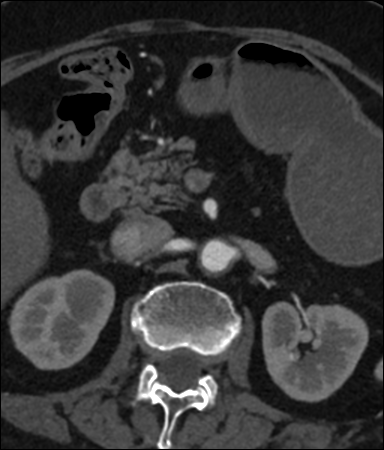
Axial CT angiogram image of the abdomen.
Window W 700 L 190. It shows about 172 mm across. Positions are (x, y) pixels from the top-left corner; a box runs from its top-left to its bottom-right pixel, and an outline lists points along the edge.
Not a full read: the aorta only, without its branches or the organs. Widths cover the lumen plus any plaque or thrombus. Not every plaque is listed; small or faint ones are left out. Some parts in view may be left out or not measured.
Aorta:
Abdominal aorta outline (207, 239) (223, 239) (234, 249) (230, 267) (218, 275) (204, 272) (198, 264) (198, 248): single lumen, without aneurysm or stenosis, about 17 mm across. Contrast-filled lumen: outline (210, 240) (219, 240) (234, 249) (234, 256) (221, 270) (208, 270) (201, 263) (201, 252), near 330 HU.
Impression:
No aneurysm, dissection or stenosis here.